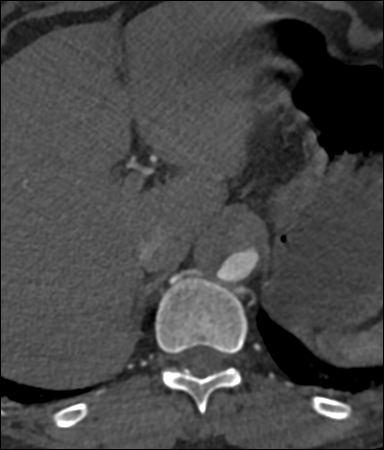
CT angiography of the aorta, axial slice.
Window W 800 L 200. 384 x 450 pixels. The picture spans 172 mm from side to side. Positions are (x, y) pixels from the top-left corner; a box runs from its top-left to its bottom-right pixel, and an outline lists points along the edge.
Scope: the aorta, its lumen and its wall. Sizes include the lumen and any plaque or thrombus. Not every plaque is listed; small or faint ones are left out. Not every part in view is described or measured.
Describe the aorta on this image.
Aorta outline (219, 222) (242, 225) (252, 234) (257, 245) (255, 265) (252, 271) (239, 281) (215, 281) (209, 278) (198, 264) (198, 240) (208, 227): dissection, with two lumens, 28 x 27 mm. True lumen: outline (247, 251) (255, 252) (257, 260) (244, 276) (238, 279) (218, 277) (218, 271) (229, 257), on the left posterior side. False lumen: (219, 242), along the right anterior wall, about 60 HU.